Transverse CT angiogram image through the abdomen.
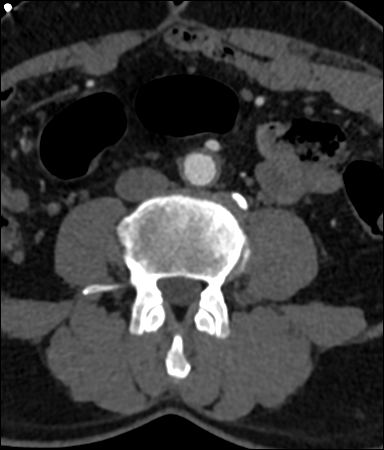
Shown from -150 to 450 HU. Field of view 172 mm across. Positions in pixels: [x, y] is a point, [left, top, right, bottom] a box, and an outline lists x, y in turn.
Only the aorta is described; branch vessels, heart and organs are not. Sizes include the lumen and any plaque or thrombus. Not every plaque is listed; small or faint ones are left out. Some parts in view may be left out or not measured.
FINDINGS
Abdominal aorta [179, 149, 219, 186]: single lumen, without aneurysm or stenosis, measuring 19 by 17 mm. Contrast-filled lumen: [200, 166]. Non-calcified plaque or thrombus: outline [198, 149, 208, 149, 218, 159, 219, 176, 213, 184, 210, 184, 210, 180, 215, 175, 215, 163, 209, 155, 197, 153], on the left side.
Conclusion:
No aneurysm, dissection or stenosis here. Atherosclerosis, with non-calcified plaque or thrombus.